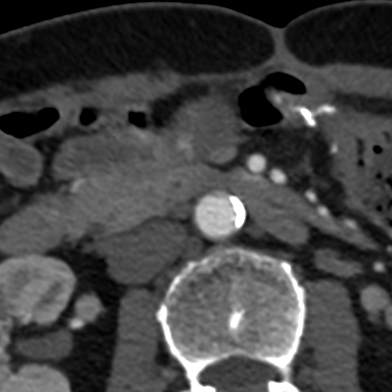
Transverse CT angiogram image through the abdomen.
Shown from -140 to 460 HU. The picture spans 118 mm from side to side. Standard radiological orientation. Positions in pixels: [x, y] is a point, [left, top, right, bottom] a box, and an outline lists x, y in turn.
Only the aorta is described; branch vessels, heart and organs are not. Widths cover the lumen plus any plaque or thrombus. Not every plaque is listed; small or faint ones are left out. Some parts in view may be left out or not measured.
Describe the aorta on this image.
Abdominal aorta outline [215, 192, 230, 192, 245, 207, 243, 223, 220, 235, 207, 233, 197, 221, 197, 208]: not aneurysmal, dissected or narrowed, measuring 15 by 13 mm. Calcified plaque: [241, 214], along the left wall.